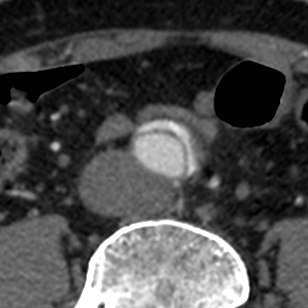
Transverse CT angiogram image through the abdomen.
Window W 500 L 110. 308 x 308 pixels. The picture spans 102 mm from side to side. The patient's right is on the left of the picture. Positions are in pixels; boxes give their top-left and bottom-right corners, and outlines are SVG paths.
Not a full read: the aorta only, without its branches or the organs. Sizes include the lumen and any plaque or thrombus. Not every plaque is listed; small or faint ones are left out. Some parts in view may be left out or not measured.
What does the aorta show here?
Abdominal aorta: outline M154 121H171L187 133L193 157V168L189 172L166 174L146 166L138 158L136 141L140 129Z
- finding: dissection, with two lumens
- size: about 17 mm wide, cut at a slant
- true lumen: (x=160, y=153)
- false lumen: (x=169, y=125), on the anterior side, near 240 HU